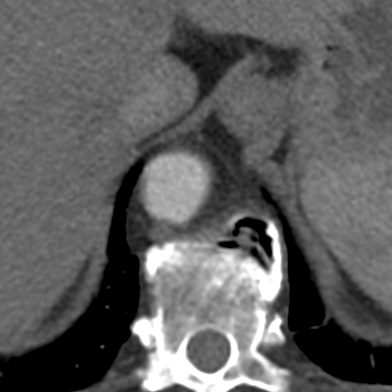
Transverse CT angiogram image through the aorta.
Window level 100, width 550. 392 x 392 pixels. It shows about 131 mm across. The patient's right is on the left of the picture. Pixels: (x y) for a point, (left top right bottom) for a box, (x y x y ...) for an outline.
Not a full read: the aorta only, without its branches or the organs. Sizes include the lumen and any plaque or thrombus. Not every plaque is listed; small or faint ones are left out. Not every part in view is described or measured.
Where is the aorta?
Outline (172 155 195 159 203 173 199 202 183 220 158 216 150 208 148 199 148 167 158 157).
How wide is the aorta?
Measuring 22 by 19 mm.
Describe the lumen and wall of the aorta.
Contrast-filled lumen: near 190 HU.
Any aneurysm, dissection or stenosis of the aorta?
Not aneurysmal, dissected or narrowed.